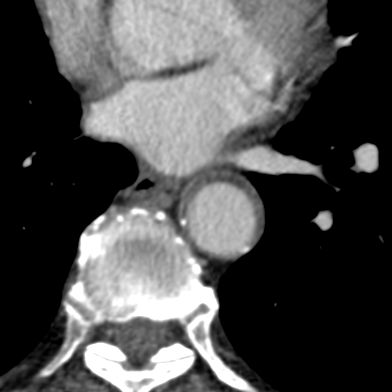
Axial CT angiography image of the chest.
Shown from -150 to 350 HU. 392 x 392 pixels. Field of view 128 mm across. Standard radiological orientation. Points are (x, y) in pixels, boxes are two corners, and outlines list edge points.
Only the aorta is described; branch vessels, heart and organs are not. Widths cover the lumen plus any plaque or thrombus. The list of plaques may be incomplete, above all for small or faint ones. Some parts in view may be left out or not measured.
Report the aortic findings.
Descending aorta outline (207, 170) (232, 170) (246, 176) (259, 189) (265, 203) (265, 228) (259, 243) (247, 255) (232, 261) (207, 261) (193, 255) (174, 228) (174, 203) (180, 189) (193, 176): no aneurysm, dissection or stenosis, diameter about 30 mm. Contrast-filled lumen: outline (213, 185) (228, 185) (240, 191) (251, 206) (253, 228) (242, 251) (215, 253) (201, 247) (190, 234) (190, 210) (195, 207) (195, 199) (205, 187). Non-calcified wall material: (208, 179), nearly circumferential, near 30 HU.